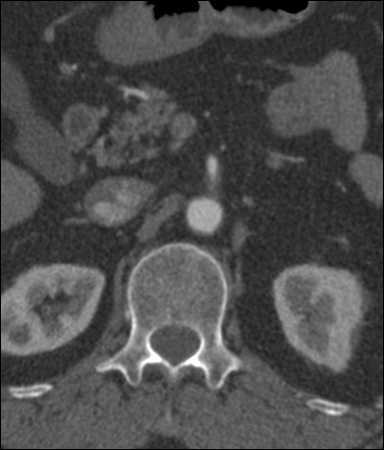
Axial CT angiogram image of the aorta.
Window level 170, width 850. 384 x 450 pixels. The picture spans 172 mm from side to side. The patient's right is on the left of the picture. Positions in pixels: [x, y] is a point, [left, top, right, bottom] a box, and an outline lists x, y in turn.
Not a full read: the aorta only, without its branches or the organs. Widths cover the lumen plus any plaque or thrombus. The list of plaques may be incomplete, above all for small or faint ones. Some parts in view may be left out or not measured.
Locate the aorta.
[188, 198, 221, 231].
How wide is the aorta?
Measuring 16 by 15 mm.
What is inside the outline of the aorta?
Contrast-filled lumen: about 300 HU.
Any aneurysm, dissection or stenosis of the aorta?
Single lumen, without aneurysm or stenosis.